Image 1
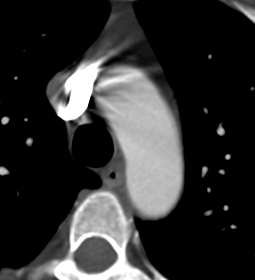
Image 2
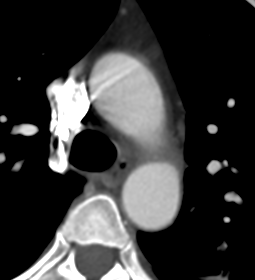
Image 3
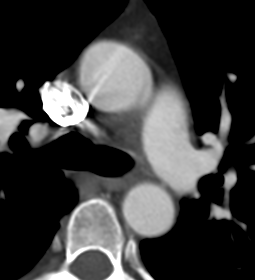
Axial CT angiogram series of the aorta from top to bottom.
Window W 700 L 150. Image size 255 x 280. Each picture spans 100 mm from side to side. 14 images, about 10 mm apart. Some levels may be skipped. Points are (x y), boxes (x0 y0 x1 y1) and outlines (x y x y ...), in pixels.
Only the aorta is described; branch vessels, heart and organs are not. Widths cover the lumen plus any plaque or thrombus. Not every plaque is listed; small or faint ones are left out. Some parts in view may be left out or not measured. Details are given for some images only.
Image 2. Aortic arch outline (111 53 123 53 136 58 152 74 161 91 164 120 161 138 155 144 145 144 131 134 126 134 92 101 90 77 93 67 98 60): single lumen, without aneurysm or stenosis, short axis about 25 mm (oblique cut). Descending aorta outline (148 162 169 162 178 173 178 207 174 216 160 228 143 228 131 221 122 207 122 188 127 177 141 164): no aneurysm, dissection or stenosis, short axis about 22 mm (oblique cut).
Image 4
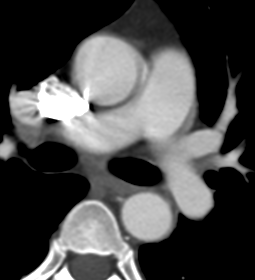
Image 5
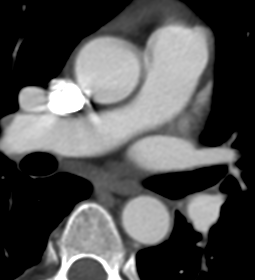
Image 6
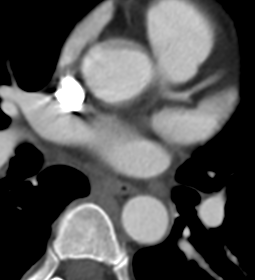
Image 5. Ascending aorta outline (95 38 125 41 138 53 144 66 144 72 134 83 104 101 94 100 76 81 76 57 81 48): no aneurysm, dissection or stenosis, diameter about 26 mm. Descending aorta outline (138 196 151 196 160 201 169 215 166 234 154 243 135 240 122 226 124 207): not aneurysmal, dissected or narrowed, about 19 mm across.
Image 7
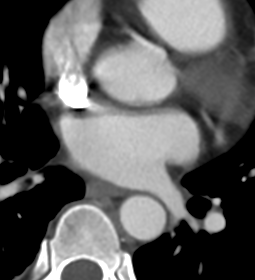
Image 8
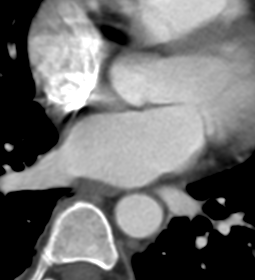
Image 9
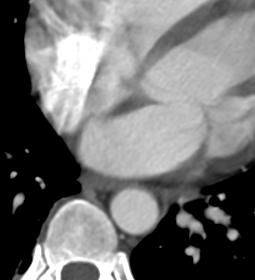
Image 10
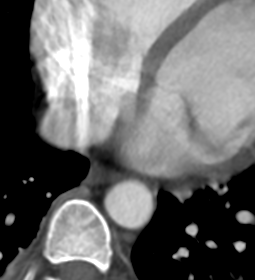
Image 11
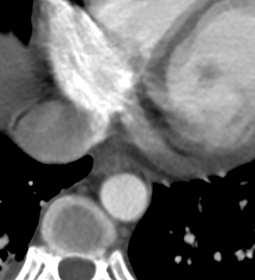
Image 7. Descending aorta outline (136 195 150 196 166 212 164 226 154 238 130 240 117 227 117 210 128 198): no aneurysm, dissection or stenosis, 20 x 18 mm.
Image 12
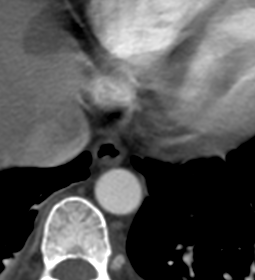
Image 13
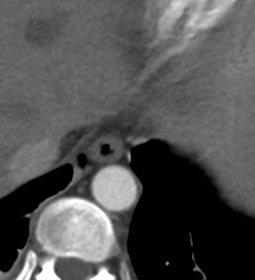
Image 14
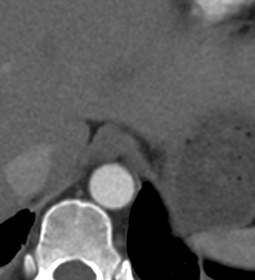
Image 13. Aorta outline (109 166 126 169 135 183 135 199 123 209 105 209 93 195 93 178): single lumen, without aneurysm or stenosis, about 18 mm across.
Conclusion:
No aneurysm, dissection or stenosis on these images.